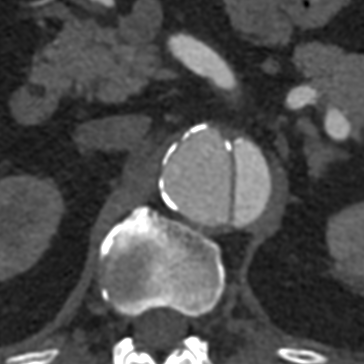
Transverse CT angiogram image through the aorta.
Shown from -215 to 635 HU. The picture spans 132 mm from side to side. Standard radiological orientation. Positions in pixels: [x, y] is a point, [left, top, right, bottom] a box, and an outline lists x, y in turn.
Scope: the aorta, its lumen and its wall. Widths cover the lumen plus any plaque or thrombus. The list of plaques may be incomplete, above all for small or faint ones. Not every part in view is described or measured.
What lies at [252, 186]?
True lumen of the aorta.
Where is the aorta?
[159, 122, 270, 226].
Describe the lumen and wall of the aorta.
True lumen: outline [247, 140, 259, 150, 269, 169, 270, 193, 265, 209, 257, 219, 244, 226, 236, 226, 234, 148, 242, 146], on the left side, about 330 HU. False lumen: outline [215, 130, 222, 139, 224, 152, 230, 156, 229, 215, 226, 222, 200, 224, 180, 211, 181, 207, 166, 189, 162, 171, 177, 148, 190, 137], on the right side, near 250 HU. Non-calcified wall material: outline [214, 122, 228, 122, 245, 134, 229, 141, 212, 126], on the anterior side. Wall calcification: [166, 198], along the right wall; [197, 128], on the right anterior side; [228, 146], along the left anterior wall.
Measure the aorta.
About 40 mm across.
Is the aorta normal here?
Dissection.